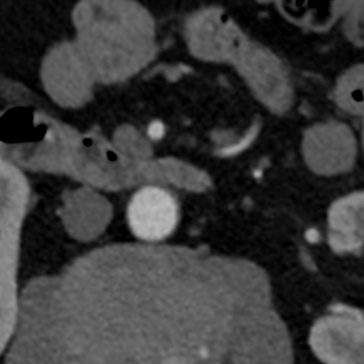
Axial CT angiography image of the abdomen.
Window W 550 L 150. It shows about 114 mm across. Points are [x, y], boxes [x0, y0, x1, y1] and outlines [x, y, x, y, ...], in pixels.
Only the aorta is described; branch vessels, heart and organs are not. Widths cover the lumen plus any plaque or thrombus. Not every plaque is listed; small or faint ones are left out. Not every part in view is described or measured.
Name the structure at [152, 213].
Lumen of the abdominal aorta.
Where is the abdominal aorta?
[130, 188, 174, 236].
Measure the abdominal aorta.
About 15 mm across.
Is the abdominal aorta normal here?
No aneurysm, dissection or stenosis.
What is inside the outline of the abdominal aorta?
Lumen: near 250 HU.